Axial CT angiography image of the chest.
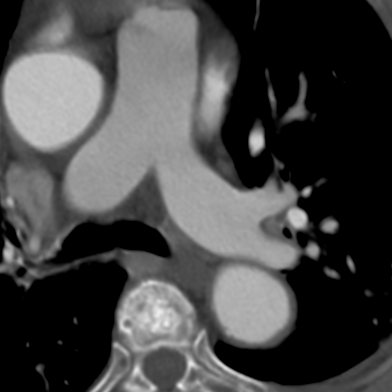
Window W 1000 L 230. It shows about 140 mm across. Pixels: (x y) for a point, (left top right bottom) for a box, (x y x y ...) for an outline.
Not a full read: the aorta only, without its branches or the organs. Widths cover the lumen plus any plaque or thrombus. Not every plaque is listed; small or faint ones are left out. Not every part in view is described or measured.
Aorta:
Ascending aorta (2 44 103 152): borderline calibre; not dissected or narrowed, partly outside the picture.
Descending thoracic aorta (205 261 296 345): not aneurysmal, dissected or narrowed, about 28 mm wide, cut at a slant. Patent lumen: about 420 HU.
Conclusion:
Borderline calibre of the ascending aorta.